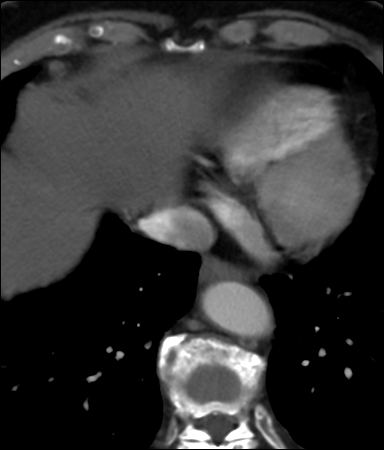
CT angiography of the chest, axial slice.
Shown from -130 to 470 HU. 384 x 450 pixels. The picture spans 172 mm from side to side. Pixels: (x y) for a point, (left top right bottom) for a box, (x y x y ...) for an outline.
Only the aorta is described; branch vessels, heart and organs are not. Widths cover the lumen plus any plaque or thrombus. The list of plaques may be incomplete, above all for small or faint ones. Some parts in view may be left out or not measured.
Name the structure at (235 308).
Patent lumen of the descending aorta.
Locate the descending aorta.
Outline (219 282 237 282 249 288 264 303 269 315 269 326 260 335 240 335 215 323 207 315 203 307 204 294).
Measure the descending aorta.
Short axis about 21 mm (oblique cut).
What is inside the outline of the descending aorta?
Patent lumen: about 240 HU.
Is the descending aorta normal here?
Single lumen, without aneurysm or stenosis.